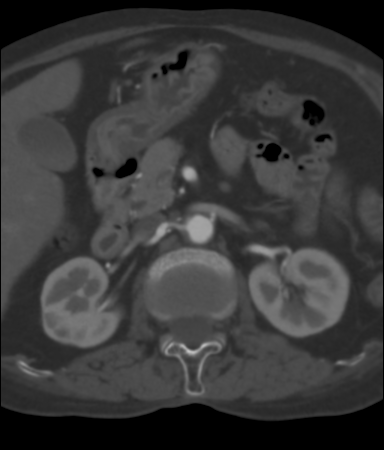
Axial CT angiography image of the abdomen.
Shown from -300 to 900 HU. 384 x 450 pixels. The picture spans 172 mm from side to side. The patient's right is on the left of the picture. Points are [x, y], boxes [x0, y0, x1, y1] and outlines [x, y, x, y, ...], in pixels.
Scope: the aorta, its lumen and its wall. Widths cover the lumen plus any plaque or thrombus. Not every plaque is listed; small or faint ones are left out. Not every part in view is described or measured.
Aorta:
Abdominal aorta [177, 212, 212, 243]: single lumen, without aneurysm or stenosis, 16 x 14 mm. Lumen: outline [195, 215, 212, 219, 212, 233, 203, 242, 192, 240, 184, 228, 188, 220]. Non-calcified plaque or thrombus: [184, 234], on the right posterior side; [185, 218], along the right anterior wall.
Conclusion:
No aneurysm, dissection or stenosis here. Non-calcified plaque or thrombus.